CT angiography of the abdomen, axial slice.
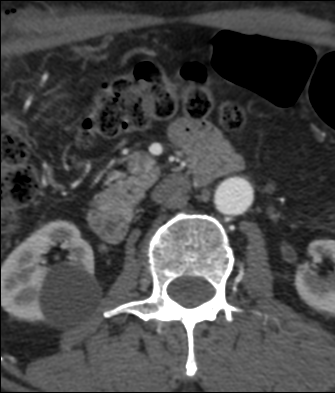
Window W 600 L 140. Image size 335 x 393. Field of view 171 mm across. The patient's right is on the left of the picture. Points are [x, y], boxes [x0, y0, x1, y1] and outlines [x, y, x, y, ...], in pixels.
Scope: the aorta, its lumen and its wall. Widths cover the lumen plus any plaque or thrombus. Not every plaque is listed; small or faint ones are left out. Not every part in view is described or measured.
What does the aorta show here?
Abdominal aorta [215, 177, 252, 214]: not aneurysmal, dissected or narrowed, diameter about 20 mm. Lumen: near 300 HU.